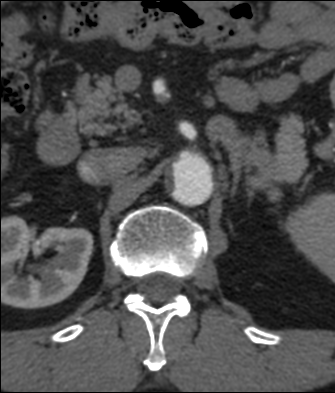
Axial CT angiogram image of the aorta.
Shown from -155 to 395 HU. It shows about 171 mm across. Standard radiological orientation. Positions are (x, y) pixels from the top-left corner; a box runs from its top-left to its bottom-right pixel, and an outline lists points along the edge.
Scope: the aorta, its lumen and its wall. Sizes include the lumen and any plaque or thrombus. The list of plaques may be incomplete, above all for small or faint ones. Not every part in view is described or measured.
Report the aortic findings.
Aorta (165, 152)-(213, 205): mildly dilated, measuring 28 by 24 mm. Lumen: about 240 HU. Non-calcified wall material: outline (175, 155) (178, 156) (178, 159) (172, 162) (174, 188) (170, 192) (165, 184) (165, 169), on the right side.